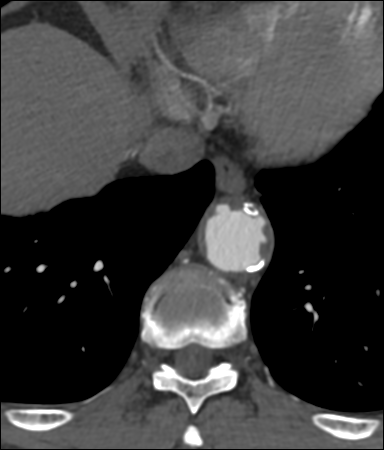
Transverse CT angiogram image through the chest.
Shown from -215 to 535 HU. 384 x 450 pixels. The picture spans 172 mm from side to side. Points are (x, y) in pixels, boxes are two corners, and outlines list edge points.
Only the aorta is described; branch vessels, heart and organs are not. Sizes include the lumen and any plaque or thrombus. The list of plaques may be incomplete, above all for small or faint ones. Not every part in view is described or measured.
Aorta:
Descending aorta (200, 198)-(272, 272): mildly dilated, about 34 mm across. Contrast-filled lumen: outline (217, 206) (227, 206) (232, 212) (243, 213) (252, 219) (261, 217) (264, 220) (260, 228) (264, 240) (258, 244) (257, 261) (245, 262) (240, 266) (240, 270) (225, 270) (217, 267) (207, 257) (207, 222) (218, 213), about 330 HU. Non-calcified wall material: (203, 227), along the right wall; (233, 204), on the anterior side; (266, 248), on the left side. Wall calcification: (247, 210), along the left anterior wall; (251, 269), along the left posterior wall.
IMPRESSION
Mild dilatation of the descending aorta. Calcified and non-calcified wall material.